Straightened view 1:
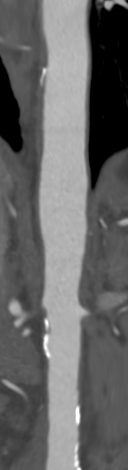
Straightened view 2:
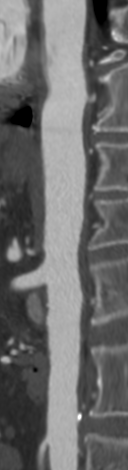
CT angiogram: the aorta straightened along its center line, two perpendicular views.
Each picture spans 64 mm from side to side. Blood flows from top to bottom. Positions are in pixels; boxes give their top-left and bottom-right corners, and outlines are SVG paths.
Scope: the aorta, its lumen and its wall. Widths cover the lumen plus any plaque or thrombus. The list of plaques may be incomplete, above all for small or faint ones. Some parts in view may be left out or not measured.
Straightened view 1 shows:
Aorta from the descending thoracic part to the abdominal part x1=37 y1=0 x2=89 y2=469: no aneurysm, dissection or stenosis, greatest width here about 24 mm. Non-calcified wall material: outline M40 103L43 104L41 125L38 124L37 117Z; (x=44, y=55); outline M83 264L88 268L83 276L87 290L83 295L85 306L80 304L78 295Z. Wall calcification: (x=46, y=339); (x=77, y=416); (x=78, y=469).
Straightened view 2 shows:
Aorta from the descending thoracic part to the abdominal part x1=38 y1=0 x2=91 y2=469: single lumen, without aneurysm or stenosis, up to about 25 mm wide on this picture. Non-calcified wall material: (x=43, y=89); (x=82, y=265). Wall calcification: (x=79, y=416).
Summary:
No aneurysm, dissection or stenosis here. Calcified plaque and non-calcified plaque or thrombus.